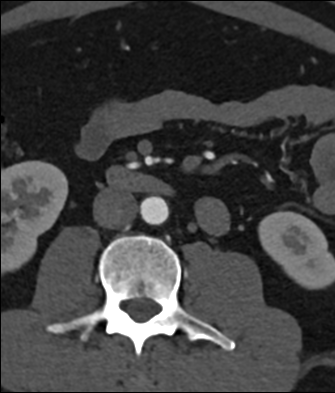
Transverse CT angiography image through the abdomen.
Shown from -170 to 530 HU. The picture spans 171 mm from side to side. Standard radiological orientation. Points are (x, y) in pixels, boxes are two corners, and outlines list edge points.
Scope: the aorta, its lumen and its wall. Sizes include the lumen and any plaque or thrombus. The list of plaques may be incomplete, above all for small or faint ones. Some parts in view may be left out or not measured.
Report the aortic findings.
Abdominal aorta (140, 198)-(167, 223): no aneurysm, dissection or stenosis, about 14 mm across.